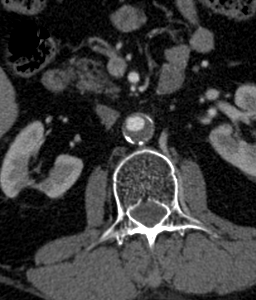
Axial CT angiography image of the abdomen.
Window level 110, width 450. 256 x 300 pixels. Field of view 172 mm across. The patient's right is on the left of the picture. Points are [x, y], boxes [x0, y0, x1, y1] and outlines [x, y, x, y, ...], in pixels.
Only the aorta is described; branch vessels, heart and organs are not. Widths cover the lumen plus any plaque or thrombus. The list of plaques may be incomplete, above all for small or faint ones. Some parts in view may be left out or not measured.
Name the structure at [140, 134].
Non-calcified plaque or thrombus in the abdominal aorta.
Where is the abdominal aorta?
[122, 114, 150, 144].
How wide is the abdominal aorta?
Diameter about 20 mm.
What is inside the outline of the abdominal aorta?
Patent lumen: outline [135, 117, 139, 117, 143, 120, 142, 127, 136, 130, 129, 129, 127, 127, 128, 119], on the anterior side, 25% of the cross-section, about 220 HU. Non-calcified plaque or thrombus: outline [126, 118, 126, 127, 133, 131, 141, 129, 144, 120, 147, 120, 150, 126, 148, 135, 144, 139, 140, 138, 137, 141, 132, 140, 122, 129, 123, 122]. Calcified plaque: [128, 139], along the right posterior wall; [140, 143], along the posterior wall.
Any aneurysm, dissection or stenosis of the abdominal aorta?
Narrowed lumen (stenosis).